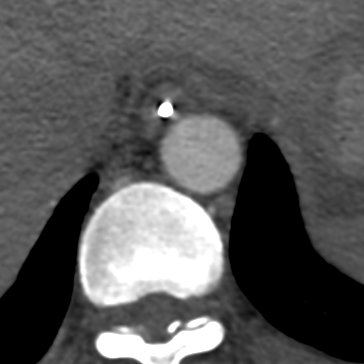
Transverse CT angiogram image through the aorta.
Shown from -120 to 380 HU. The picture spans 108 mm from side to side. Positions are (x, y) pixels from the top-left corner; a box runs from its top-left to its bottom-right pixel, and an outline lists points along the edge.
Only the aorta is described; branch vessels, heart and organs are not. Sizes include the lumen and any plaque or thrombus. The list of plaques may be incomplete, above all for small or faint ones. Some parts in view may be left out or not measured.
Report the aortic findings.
Aorta (163, 117)-(237, 191): single lumen, without aneurysm or stenosis, measuring 22 by 21 mm.